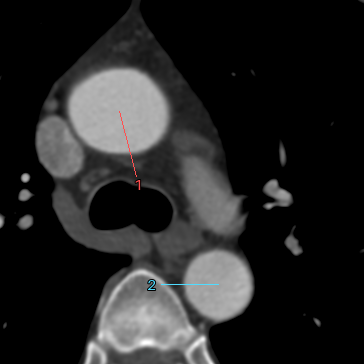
CT angiogram of the chest, axial slice.
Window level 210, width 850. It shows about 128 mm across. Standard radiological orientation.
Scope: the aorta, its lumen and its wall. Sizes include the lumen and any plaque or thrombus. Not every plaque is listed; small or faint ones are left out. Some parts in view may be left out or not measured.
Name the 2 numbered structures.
1. Patent lumen of the ascending aorta.
2. Patent lumen of the descending aorta.
No aneurysm, dissection or stenosis here.